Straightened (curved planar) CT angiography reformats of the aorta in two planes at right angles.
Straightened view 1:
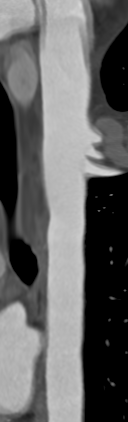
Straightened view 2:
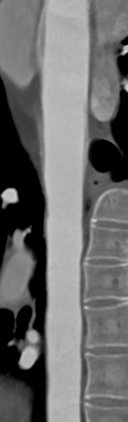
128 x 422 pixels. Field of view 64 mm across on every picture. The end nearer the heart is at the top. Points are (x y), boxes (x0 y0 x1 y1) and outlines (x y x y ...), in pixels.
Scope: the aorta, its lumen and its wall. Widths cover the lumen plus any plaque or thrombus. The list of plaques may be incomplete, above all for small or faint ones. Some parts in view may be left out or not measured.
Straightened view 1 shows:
Aorta from the ascending part to the descending thoracic part (36 0 102 421): unremarkable, up to about 26 mm wide on this picture.
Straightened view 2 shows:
Aorta from the ascending part to the descending thoracic part (36 0 90 421): normal, greatest width here about 26 mm.
Summary:
Normal aorta here.